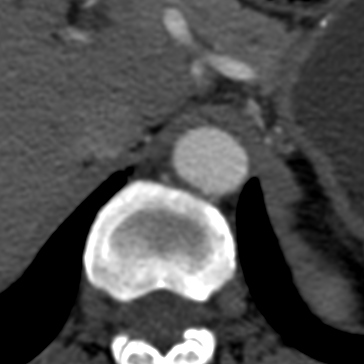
Axial CT angiography image of the aorta.
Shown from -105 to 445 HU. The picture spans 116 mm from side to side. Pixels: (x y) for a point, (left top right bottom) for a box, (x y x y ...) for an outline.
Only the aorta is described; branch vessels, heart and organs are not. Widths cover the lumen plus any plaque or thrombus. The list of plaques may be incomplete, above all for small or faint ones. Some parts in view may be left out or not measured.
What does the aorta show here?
Aorta: outline (193 130 223 132 242 149 244 175 231 188 204 190 178 170 178 143)
- finding: unremarkable
- size: 23 x 19 mm
- patent lumen: near 240 HU